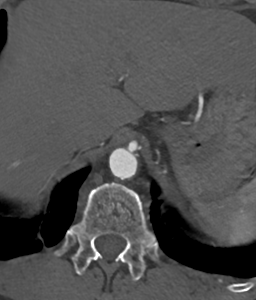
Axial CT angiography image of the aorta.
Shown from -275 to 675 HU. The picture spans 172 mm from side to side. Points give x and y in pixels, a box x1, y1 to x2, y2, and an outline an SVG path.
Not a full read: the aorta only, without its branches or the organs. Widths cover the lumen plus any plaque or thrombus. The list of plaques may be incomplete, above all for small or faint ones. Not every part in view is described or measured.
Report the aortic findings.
Aorta outline M117 148H134L136 150V170L130 177L119 178L112 172L109 166L110 155Z: no aneurysm, dissection or stenosis, measuring 22 by 19 mm. Lumen: about 440 HU.